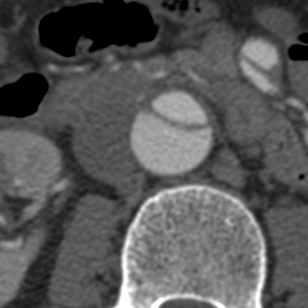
Axial CT angiography image of the abdomen.
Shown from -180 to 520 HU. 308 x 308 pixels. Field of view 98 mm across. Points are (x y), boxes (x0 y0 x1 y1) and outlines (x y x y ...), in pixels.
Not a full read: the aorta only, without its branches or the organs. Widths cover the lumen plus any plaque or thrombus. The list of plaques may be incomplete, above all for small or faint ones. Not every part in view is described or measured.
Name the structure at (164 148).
False lumen of the abdominal aorta.
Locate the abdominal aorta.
Outline (172 92 187 94 205 114 209 145 202 158 189 169 162 173 147 167 138 158 132 148 132 132 136 120 160 96).
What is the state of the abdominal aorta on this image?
Dissection, with two lumens.
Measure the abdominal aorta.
Measuring 26 by 24 mm.
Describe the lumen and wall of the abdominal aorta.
True lumen: outline (172 92 187 94 205 114 205 122 181 123 153 105 160 96), along the anterior wall. False lumen: outline (141 115 151 115 185 132 208 129 209 145 202 158 177 173 162 173 147 167 132 148 134 124), on the posterior side, about 260 HU.